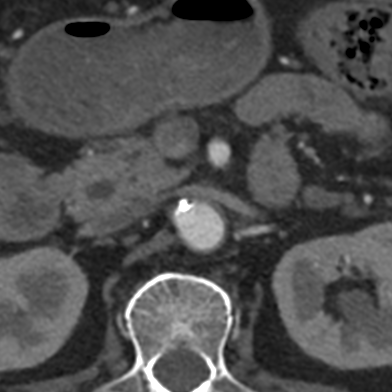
CT angiography of the abdomen, axial slice.
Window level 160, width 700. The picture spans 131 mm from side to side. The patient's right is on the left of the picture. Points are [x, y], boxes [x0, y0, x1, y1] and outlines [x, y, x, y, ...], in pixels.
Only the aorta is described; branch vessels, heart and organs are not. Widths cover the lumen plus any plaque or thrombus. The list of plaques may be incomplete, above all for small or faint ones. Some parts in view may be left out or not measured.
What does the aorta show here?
Abdominal aorta outline [190, 201, 202, 201, 222, 223, 220, 238, 212, 246, 193, 246, 175, 222, 175, 210]: single lumen, without aneurysm or stenosis, short axis about 14 mm (oblique cut). Calcified plaque: [184, 206], along the right anterior wall.